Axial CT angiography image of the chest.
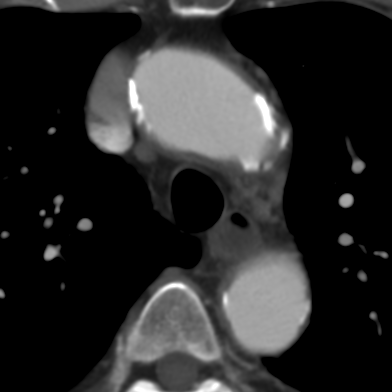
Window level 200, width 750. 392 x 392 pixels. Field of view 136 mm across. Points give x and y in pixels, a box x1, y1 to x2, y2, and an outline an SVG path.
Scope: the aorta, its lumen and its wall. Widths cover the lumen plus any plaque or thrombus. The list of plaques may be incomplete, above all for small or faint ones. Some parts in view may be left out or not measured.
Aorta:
Ascending aorta x1=128 y1=51 x2=288 y2=168: no dissection or stenosis seen; the true width is hard to judge on this cut, cut lengthwise, about 32 mm wide. Lumen: about 310 HU. Calcified plaque: (x=134, y=98); (x=262, y=103).
Descending thoracic aorta x1=221 y1=262 x2=309 y2=350: single lumen, without aneurysm or stenosis, about 30 mm across. Lumen: near 300 HU. Calcified plaque: (x=225, y=300), on the right side.
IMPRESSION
No dissection or stenosis here. Calcified plaque.